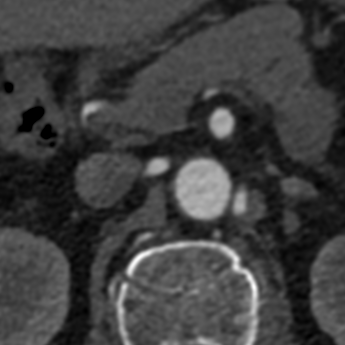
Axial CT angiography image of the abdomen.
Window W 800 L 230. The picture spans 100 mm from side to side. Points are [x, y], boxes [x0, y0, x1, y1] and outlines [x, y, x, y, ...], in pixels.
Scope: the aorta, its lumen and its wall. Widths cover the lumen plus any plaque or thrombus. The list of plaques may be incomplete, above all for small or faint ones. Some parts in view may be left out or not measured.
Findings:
Abdominal aorta [177, 159, 229, 218]: not aneurysmal, dissected or narrowed, measuring 18 by 15 mm.
Conclusion:
No aneurysm, dissection or stenosis here.